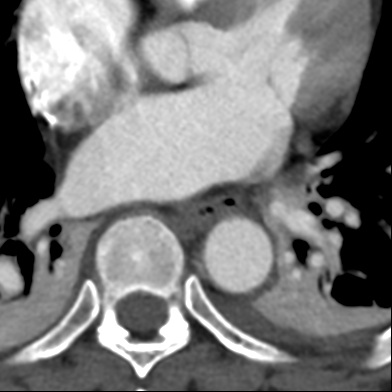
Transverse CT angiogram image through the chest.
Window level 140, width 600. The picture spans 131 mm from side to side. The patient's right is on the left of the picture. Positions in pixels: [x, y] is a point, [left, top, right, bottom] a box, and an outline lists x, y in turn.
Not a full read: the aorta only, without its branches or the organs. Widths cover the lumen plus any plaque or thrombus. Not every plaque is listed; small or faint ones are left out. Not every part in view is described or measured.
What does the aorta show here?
[{"segment": "descending aorta", "location": "[204, 222, 269, 289]", "finding": "normal", "size": "measuring 23 by 22 mm"}]